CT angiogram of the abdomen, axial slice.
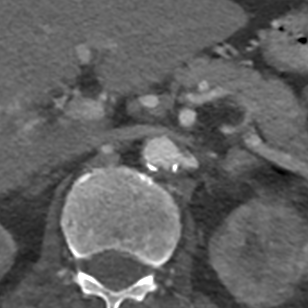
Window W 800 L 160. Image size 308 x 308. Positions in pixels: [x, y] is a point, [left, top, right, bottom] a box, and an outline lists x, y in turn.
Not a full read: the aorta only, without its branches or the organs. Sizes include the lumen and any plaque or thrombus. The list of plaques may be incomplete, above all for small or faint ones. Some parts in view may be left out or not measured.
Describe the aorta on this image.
Abdominal aorta: [146, 138, 182, 171]
- finding: single lumen, without aneurysm or stenosis
- wall calcification: [151, 167], on the right posterior side; [174, 167], along the left posterior wall